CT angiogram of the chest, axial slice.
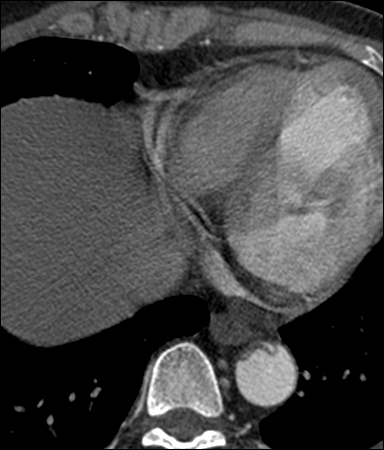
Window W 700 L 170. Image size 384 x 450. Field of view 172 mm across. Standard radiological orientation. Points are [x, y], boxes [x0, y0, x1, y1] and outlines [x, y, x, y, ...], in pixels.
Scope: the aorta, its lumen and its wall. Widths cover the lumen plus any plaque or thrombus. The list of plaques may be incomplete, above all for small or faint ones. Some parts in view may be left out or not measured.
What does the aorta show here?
Descending aorta [237, 345, 296, 405]: dissection, with two lumens, 28 x 26 mm. True lumen: [272, 349], on the anterior side, about 270 HU. False lumen: [273, 378], around most of the circumference, near 300 HU.